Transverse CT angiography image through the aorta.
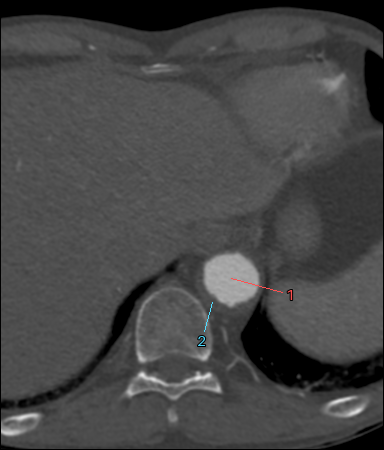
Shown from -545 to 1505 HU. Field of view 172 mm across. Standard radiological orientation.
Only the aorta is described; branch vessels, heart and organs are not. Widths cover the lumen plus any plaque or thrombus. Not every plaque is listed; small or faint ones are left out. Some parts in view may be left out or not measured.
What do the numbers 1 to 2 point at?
1. Contrast-filled lumen of the aorta.
2. Non-calcified wall material in the aorta.
No aneurysm, dissection or stenosis here. Non-calcified plaque or thrombus.